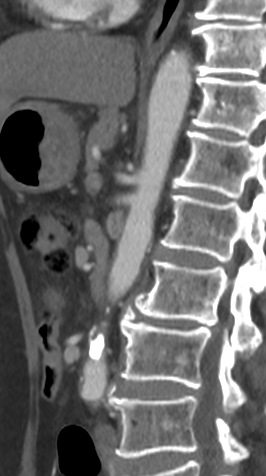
Sagittal CT angiogram reformat of the abdominal aorta.
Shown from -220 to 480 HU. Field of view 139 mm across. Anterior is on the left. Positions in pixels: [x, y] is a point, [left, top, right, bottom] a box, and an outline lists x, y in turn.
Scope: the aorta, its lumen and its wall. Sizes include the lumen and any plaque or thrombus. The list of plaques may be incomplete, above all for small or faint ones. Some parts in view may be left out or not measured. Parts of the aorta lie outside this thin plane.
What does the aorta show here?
Aorta from the diaphragm to the abdominal part outline [173, 50, 186, 53, 183, 55, 190, 77, 182, 116, 171, 141, 154, 206, 150, 210, 150, 235, 146, 250, 131, 283, 123, 289, 123, 293, 113, 293, 111, 273, 131, 213, 131, 198, 139, 190, 137, 174, 140, 167, 146, 166, 151, 95, 157, 75]: no aneurysm, dissection or stenosis, up to about 18 mm wide on this picture.
Abdominal aorta [82, 334, 105, 398]: no aneurysm, dissection or stenosis, cut off-center by this plane. Patent lumen: outline [90, 361, 93, 363, 100, 361, 104, 365, 104, 385, 98, 398, 85, 398, 82, 395, 86, 380, 86, 367]. Calcified plaque: [94, 346].